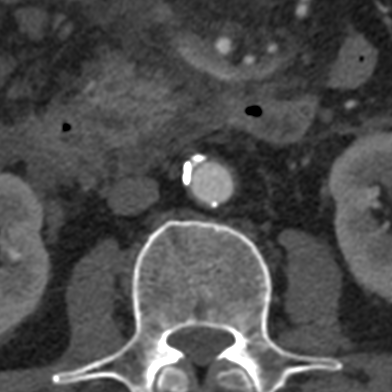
Transverse CT angiography image through the abdomen.
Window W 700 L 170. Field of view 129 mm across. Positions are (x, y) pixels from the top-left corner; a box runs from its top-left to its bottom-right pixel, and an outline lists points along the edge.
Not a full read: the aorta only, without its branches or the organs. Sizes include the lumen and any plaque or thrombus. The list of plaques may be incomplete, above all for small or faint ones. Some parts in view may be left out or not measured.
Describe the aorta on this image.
Abdominal aorta outline (207, 154) (217, 154) (227, 160) (240, 175) (240, 187) (221, 204) (202, 208) (184, 194) (184, 179) (186, 168): single lumen, without aneurysm or stenosis, measuring 19 by 17 mm. Lumen: (212, 186), near 260 HU. Non-calcified plaque or thrombus: (190, 194), on the right posterior side; outline (207, 154) (217, 154) (238, 171) (240, 187) (235, 194) (231, 193) (231, 177) (223, 167) (210, 163), on the left anterior side. Wall calcification: (186, 178), along the right anterior wall; (214, 204), along the posterior wall.